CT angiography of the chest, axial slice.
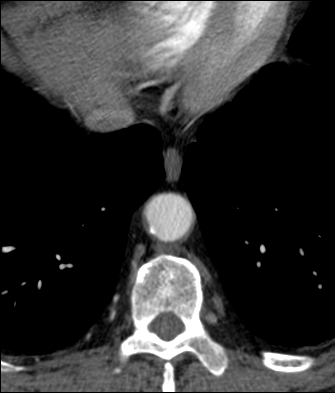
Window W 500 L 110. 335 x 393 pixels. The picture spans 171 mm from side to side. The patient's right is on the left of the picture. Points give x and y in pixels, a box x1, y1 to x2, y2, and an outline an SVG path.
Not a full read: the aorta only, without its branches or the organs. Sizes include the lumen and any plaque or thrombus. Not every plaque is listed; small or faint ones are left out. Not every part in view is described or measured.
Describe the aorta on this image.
Descending thoracic aorta outline M159 195H178L189 204L192 228L182 240L164 243L154 239L145 230L144 206Z: no aneurysm, dissection or stenosis, diameter about 26 mm. Calcified plaque: (x=152, y=230), along the right posterior wall.